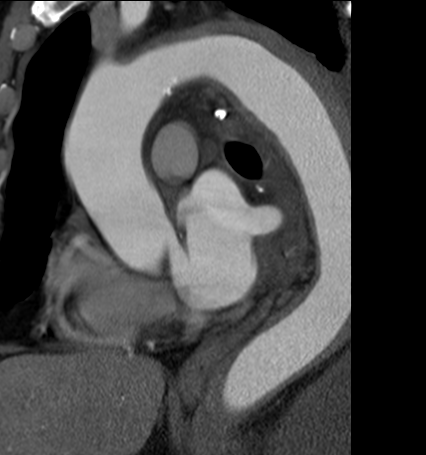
CT angiogram, oblique sagittal view along the aortic arch.
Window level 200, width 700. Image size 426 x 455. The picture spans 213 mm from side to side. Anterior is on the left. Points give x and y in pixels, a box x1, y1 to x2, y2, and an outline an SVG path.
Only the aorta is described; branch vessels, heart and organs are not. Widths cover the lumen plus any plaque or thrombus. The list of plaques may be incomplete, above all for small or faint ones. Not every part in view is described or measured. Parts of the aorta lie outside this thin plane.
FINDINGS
Ascending aorta x1=64 y1=122 x2=162 y2=207: borderline calibre; not dissected or narrowed, greatest width here about 36 mm.
Aorta from the ascending part to the descending thoracic part outline M217 20L262 28L312 60L351 121V330L327 357L219 437L213 436L205 405L211 380L315 277V239L297 180L263 132L206 81H191L172 99H161L148 123L72 121L81 84L97 69L98 58L133 56L167 32Z: dissection, up to about 42 mm wide on this picture. True lumen: outline M205 36L251 40L293 68L321 102L351 177V308L319 353L241 409L224 399L231 367L257 336L305 301L321 274L315 219L289 152L231 89L204 74L168 87L147 123L73 120L91 75L104 60L124 66L151 50Z. False lumen: outline M236 353L223 387V399L232 409H245L294 372L297 375L219 437L213 435V427L208 421L207 390L219 367Z; outline M201 75L215 78L228 88L277 136L290 156L302 183V189L284 156L274 144L266 141L263 132L242 116L221 89L206 81L194 80L196 76Z; (x=307, y=70).
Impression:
Borderline calibre of the ascending aorta. Dissection of the aortic arch and descending aorta.